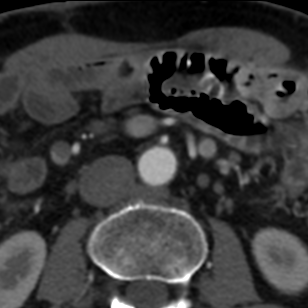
Axial CT angiography image of the abdomen.
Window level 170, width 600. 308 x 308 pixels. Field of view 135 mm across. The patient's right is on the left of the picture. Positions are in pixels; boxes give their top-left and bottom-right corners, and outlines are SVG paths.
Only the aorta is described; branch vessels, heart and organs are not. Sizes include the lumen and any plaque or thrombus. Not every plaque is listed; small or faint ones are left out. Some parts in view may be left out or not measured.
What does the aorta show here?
Abdominal aorta outline M152 149L168 150L174 158L173 172L162 183H151L140 173V160Z: single lumen, without aneurysm or stenosis, about 16 mm across. Lumen: about 270 HU.